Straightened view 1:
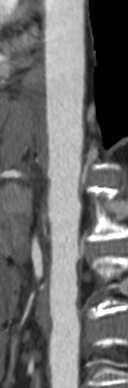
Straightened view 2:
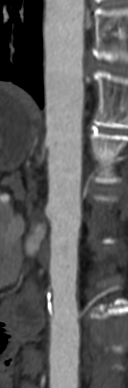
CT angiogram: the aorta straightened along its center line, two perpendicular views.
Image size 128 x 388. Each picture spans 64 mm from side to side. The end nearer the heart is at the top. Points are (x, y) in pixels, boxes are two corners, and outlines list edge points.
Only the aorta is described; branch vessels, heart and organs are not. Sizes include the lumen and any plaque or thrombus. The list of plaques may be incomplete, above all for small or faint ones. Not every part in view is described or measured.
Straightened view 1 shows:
Aorta from the descending thoracic part to the abdominal part: (45, 0)-(83, 387)
- finding: not aneurysmal, dissected or narrowed
- size: greatest width here about 18 mm
- non-calcified plaque or thrombus: (50, 320); outline (76, 262) (80, 263) (82, 278) (79, 287) (76, 285)
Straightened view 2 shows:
Aorta from the descending thoracic part to the abdominal part: (45, 0)-(83, 387)
- finding: no aneurysm, dissection or stenosis
- size: greatest width here about 18 mm
- calcified plaque: (49, 305)
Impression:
No aneurysm, dissection or stenosis here. Atherosclerosis, with calcified plaque and non-calcified plaque or thrombus.